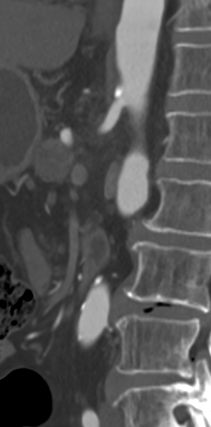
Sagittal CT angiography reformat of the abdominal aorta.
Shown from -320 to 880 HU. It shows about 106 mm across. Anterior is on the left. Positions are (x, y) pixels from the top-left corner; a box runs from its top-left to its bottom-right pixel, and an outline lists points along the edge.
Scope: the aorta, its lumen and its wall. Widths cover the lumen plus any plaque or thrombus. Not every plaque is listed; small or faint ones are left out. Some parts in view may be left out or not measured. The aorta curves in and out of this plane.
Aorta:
Aorta from the descending thoracic part to the diaphragm (114, 0)-(163, 108): single lumen, without aneurysm or stenosis, up to about 20 mm wide on this picture. Calcified plaque: (118, 93).
Abdominal aorta (118, 153)-(147, 212): no aneurysm, dissection or stenosis, greatest width here about 14 mm.
Abdominal aorta (78, 283)-(108, 340): no aneurysm, dissection or stenosis, up to about 12 mm wide on this picture. Calcified plaque: (83, 306).
Summary:
No aneurysm, dissection or stenosis here. Atherosclerosis, with calcified plaque.